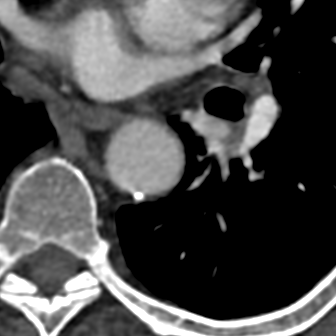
Axial CT angiogram image of the chest.
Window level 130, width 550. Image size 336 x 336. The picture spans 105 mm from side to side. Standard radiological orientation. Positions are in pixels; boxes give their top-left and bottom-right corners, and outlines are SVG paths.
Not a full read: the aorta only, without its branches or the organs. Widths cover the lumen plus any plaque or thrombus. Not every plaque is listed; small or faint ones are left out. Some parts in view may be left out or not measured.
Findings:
Descending thoracic aorta x1=107 y1=120 x2=179 y2=196: no aneurysm, dissection or stenosis, diameter about 23 mm. Wall calcification: (x=138, y=195), along the posterior wall.
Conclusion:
No aneurysm, dissection or stenosis here. Atherosclerosis, with calcified plaque.